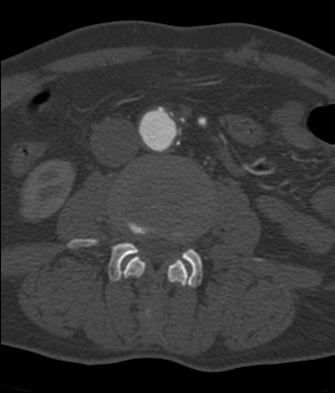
Axial CT angiography image of the abdomen.
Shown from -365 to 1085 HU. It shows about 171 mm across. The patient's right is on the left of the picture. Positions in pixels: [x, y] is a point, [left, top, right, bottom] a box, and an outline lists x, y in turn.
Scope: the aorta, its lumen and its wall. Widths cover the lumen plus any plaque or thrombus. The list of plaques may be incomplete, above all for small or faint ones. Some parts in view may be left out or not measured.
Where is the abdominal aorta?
[140, 107, 177, 150].
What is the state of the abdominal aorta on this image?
No aneurysm, dissection or stenosis.
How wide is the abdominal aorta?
About 20 mm across.
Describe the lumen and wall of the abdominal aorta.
Patent lumen: near 560 HU.